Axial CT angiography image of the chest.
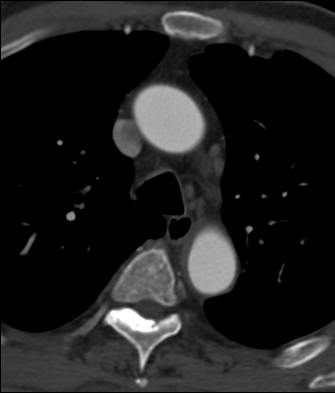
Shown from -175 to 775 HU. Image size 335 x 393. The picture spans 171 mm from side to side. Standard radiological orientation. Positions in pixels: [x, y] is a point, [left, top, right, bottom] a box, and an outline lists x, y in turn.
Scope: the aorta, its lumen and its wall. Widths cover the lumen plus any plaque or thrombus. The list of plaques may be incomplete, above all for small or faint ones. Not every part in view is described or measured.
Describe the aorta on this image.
Ascending aorta: outline [153, 85, 166, 85, 181, 90, 197, 106, 203, 120, 203, 129, 197, 143, 189, 150, 166, 151, 153, 144, 140, 131, 134, 113, 135, 101, 144, 89]
- finding: single lumen, without aneurysm or stenosis
- size: about 31 mm wide, cut at a slant
Descending thoracic aorta: outline [206, 223, 215, 224, 223, 231, 235, 260, 235, 271, 230, 284, 218, 292, 199, 291, 194, 286, 183, 262, 195, 229]
- finding: no aneurysm, dissection or stenosis
- size: about 26 mm wide, cut at a slant
- non-calcified plaque or thrombus: [186, 259], on the right side, about 80 HU